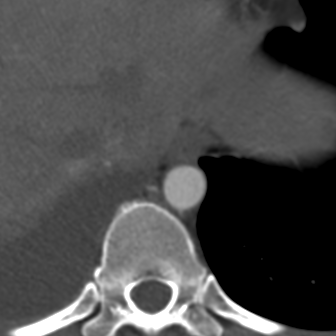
Axial CT angiogram image of the aorta.
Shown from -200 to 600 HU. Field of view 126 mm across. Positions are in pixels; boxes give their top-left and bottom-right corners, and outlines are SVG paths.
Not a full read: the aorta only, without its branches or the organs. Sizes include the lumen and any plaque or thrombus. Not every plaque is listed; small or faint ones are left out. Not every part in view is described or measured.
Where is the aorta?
Outline M184 166L194 168L201 175L203 189L192 205L176 207L165 194V181L172 170Z.
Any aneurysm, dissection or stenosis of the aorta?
Unremarkable.
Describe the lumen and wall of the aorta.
Contrast-filled lumen: near 290 HU.
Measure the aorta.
About 15 mm across.